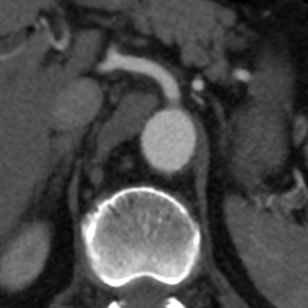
Axial CT angiogram image of the aorta.
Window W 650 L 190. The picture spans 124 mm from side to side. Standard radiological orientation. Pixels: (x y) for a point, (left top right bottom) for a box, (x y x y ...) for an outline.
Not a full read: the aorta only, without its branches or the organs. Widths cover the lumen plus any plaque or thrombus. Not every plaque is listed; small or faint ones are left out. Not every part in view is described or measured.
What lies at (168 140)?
Patent lumen of the aorta.
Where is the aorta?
Outline (172 110 178 110 190 120 194 127 194 145 187 161 180 168 160 169 146 157 143 132 146 124 156 114).
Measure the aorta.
24 x 21 mm.
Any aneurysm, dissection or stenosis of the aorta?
Single lumen, without aneurysm or stenosis.
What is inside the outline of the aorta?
Patent lumen: about 290 HU.